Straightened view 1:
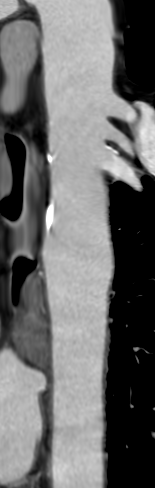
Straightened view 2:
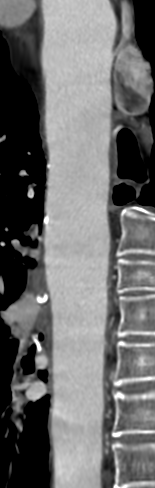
CT angiogram: the aorta straightened along its center line, two perpendicular views.
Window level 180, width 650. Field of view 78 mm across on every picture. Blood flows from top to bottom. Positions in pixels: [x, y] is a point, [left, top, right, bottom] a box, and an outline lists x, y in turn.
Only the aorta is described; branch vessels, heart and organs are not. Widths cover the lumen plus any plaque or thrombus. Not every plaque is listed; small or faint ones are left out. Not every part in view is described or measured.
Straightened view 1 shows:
Aorta from the ascending part to the descending thoracic part: outline [26, 0, 111, 4, 111, 85, 117, 98, 108, 118, 111, 152, 102, 177, 113, 256, 101, 381, 102, 487, 52, 487, 48, 469, 52, 338, 41, 249, 54, 198, 46, 160, 42, 30]
- finding: wider than usual in the descending part
- wall calcification: [49, 158]; [51, 214]; [109, 148]
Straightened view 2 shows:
Aorta from the ascending part to the descending thoracic part: outline [40, 0, 109, 0, 116, 18, 110, 72, 112, 131, 107, 195, 110, 264, 103, 357, 101, 487, 53, 486, 50, 428, 52, 315, 43, 260, 49, 158, 43, 116, 45, 86, 40, 62, 43, 39]
- finding: wider than usual in the descending part
- wall calcification: [46, 220]; [49, 166]
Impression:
Mild dilatation of the descending thoracic aorta. Atherosclerosis, with aortic wall calcification.